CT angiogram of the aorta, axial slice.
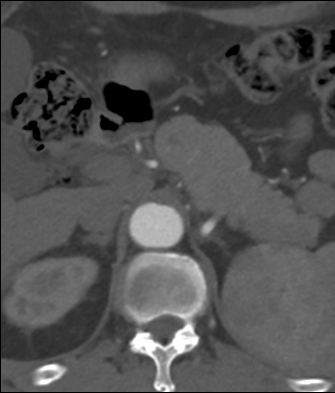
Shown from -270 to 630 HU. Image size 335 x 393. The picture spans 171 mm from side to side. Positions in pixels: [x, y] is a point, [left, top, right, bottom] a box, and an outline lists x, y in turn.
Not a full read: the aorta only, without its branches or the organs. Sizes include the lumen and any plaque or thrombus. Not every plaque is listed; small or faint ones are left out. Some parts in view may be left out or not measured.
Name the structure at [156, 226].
Contrast-filled lumen of the aorta.
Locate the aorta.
[130, 203, 182, 247].
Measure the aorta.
About 25 mm across.
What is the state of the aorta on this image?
No aneurysm, dissection or stenosis.
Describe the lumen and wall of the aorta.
Contrast-filled lumen: about 370 HU.